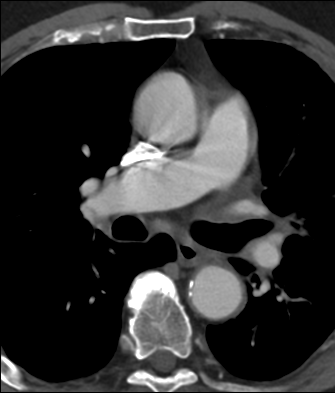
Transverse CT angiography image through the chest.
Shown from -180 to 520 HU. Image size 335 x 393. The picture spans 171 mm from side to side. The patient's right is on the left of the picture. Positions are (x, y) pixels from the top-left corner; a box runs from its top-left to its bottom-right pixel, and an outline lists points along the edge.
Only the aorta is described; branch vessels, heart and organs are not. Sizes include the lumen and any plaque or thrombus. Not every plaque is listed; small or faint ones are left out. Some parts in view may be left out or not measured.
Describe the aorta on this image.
Ascending aorta (140, 75)-(194, 142): not aneurysmal, dissected or narrowed, about 28 mm wide, cut at a slant.
Descending aorta (187, 262)-(244, 320): no aneurysm, dissection or stenosis, about 30 mm across. Patent lumen: outline (214, 267) (229, 272) (235, 278) (240, 298) (232, 311) (225, 315) (208, 316) (200, 311) (194, 303) (194, 286) (195, 279) (204, 269) (212, 270), about 270 HU. Non-calcified wall material: (192, 307), on the right posterior side; (225, 266), on the left anterior side; (239, 307), on the left posterior side. Calcified plaque: (190, 294), on the right side; (191, 284), on the right side.